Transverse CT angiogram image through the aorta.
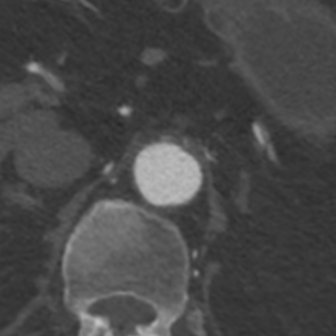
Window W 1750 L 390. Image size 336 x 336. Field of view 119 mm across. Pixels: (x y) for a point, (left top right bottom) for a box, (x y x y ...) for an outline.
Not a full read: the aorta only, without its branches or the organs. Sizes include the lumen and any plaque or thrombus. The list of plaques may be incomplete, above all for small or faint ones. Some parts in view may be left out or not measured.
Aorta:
Aorta (133 139 202 206): no aneurysm, dissection or stenosis, about 24 mm across.
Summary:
No aneurysm, dissection or stenosis here.